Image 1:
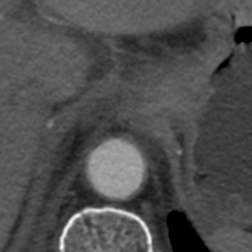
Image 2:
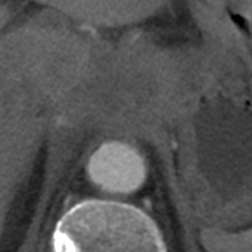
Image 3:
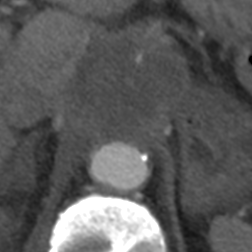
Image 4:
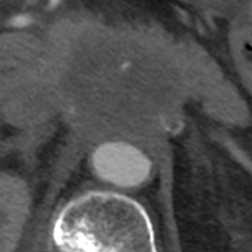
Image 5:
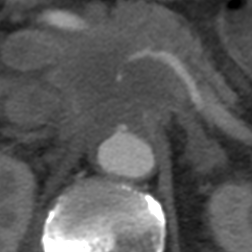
Consecutive axial CT angiography images running from head to feet.
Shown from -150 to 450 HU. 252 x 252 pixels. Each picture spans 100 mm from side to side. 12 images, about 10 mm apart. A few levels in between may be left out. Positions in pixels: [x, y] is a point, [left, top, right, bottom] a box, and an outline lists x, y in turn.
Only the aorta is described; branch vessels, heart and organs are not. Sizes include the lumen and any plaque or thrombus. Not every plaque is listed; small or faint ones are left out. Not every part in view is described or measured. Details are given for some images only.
Image 4. Abdominal aorta [93, 141, 156, 189]: single lumen, without aneurysm or stenosis, about 19 mm wide, cut at a slant. Patent lumen: [121, 164]. Non-calcified wall material: [146, 151], on the left side.
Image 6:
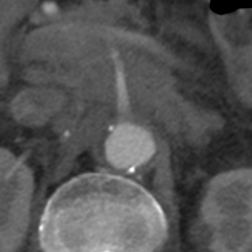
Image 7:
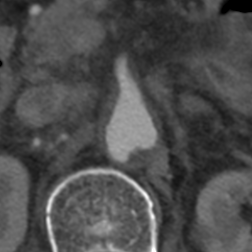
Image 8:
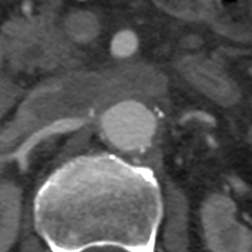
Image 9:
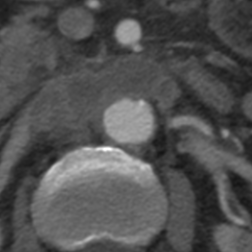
Image 7. Abdominal aorta [96, 102, 158, 166]: no aneurysm, dissection or stenosis, about 25 mm across. Patent lumen: [130, 126]. Non-calcified wall material: [101, 135], along the right wall; [137, 155], along the left posterior wall.
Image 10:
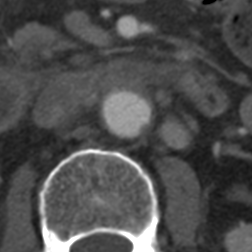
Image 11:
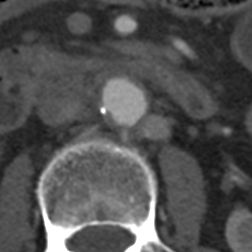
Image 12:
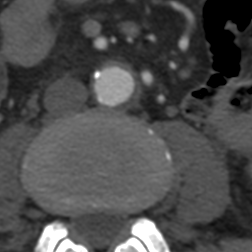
Image 10. Abdominal aorta [105, 92, 148, 133]: single lumen, without aneurysm or stenosis, measuring 18 by 17 mm.
Summary:
No aneurysm, dissection or stenosis on these images. Atherosclerosis, with calcified and non-calcified wall material.